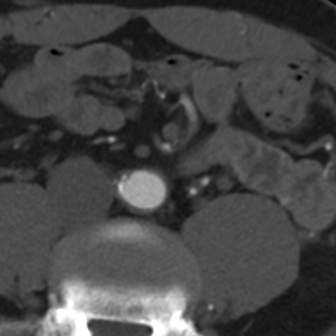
CT angiogram of the abdomen, axial slice.
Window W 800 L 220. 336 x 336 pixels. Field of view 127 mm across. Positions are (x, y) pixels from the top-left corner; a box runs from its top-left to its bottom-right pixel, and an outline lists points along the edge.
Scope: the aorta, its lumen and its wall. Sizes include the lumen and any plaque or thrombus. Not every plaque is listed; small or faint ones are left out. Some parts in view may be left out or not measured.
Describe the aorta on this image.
Abdominal aorta: outline (134, 172) (155, 174) (163, 182) (164, 198) (158, 205) (141, 208) (128, 203) (121, 196) (121, 186)
- finding: no aneurysm, dissection or stenosis
- size: measuring 17 by 14 mm